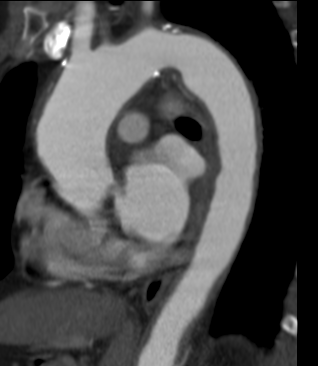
Oblique sagittal (candy-cane) CT angiogram reformat of the thoracic aorta.
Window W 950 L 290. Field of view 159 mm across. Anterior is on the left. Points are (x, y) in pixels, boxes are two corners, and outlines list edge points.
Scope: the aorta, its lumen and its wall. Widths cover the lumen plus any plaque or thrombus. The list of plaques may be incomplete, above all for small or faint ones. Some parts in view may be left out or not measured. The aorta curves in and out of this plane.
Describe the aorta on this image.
Aorta from the ascending part to the diaphragm (31, 25)-(260, 365): borderline calibre in the ascending part; not dissected or narrowed, up to about 37 mm wide on this picture. Non-calcified plaque or thrombus: outline (38, 105) (41, 106) (39, 110) (41, 116) (36, 124) (35, 133) (32, 134) (32, 120); outline (57, 68) (62, 71) (58, 80) (51, 84) (50, 75); outline (187, 264) (189, 267) (174, 291) (170, 293) (169, 290) (176, 281) (177, 274). Wall calcification: (64, 63); (156, 73); (167, 26).